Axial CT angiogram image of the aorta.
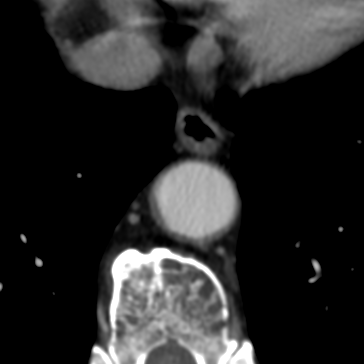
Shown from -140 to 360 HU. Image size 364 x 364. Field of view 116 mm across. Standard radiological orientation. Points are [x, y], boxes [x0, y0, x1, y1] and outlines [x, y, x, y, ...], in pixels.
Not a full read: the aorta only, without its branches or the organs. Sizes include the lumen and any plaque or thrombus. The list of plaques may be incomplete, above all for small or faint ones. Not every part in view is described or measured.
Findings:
Aorta [158, 164, 232, 236]: no aneurysm, dissection or stenosis, diameter about 24 mm. Contrast-filled lumen: about 210 HU.
Conclusion:
No aneurysm, dissection or stenosis here.